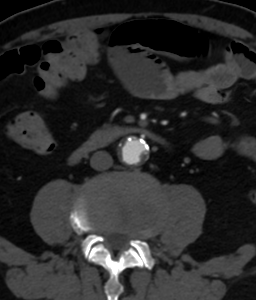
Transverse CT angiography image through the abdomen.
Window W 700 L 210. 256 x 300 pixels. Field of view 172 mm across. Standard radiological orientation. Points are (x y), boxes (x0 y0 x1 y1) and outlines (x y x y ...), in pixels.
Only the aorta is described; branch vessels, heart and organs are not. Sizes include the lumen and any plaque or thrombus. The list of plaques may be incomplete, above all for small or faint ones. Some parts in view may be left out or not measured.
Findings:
Abdominal aorta (118 135 149 165): no aneurysm, dissection or stenosis, diameter about 21 mm. Lumen: outline (128 140 139 140 139 142 145 146 139 155 139 161 136 163 127 163 123 160 123 147). Non-calcified plaque or thrombus: (120 148), along the right wall; (135 137), on the anterior side; outline (142 151 144 151 147 156 141 163 140 155), on the left posterior side. Wall calcification: (129 139), on the anterior side; (142 141), along the left anterior wall.
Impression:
No aneurysm, dissection or stenosis here. Atherosclerosis, with calcified and non-calcified wall material.